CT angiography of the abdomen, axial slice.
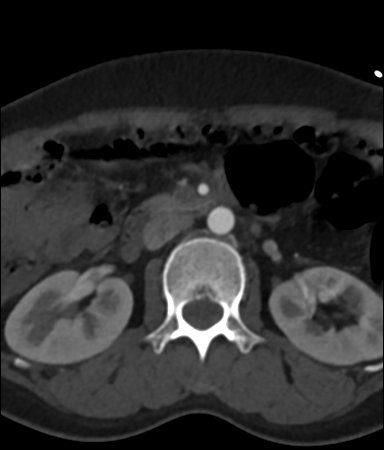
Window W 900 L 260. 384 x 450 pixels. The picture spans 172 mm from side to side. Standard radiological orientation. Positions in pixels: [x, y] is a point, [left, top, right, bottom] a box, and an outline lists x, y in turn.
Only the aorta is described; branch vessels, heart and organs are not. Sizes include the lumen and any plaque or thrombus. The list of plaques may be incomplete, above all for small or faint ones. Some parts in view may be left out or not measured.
FINDINGS
Abdominal aorta [209, 209, 233, 233]: normal, about 11 mm across.
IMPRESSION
Normal aorta here.